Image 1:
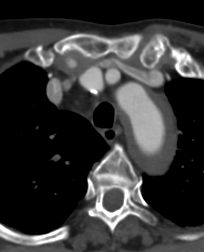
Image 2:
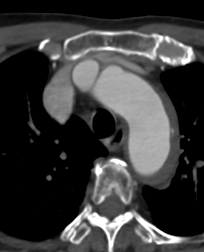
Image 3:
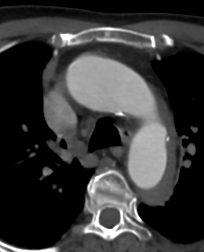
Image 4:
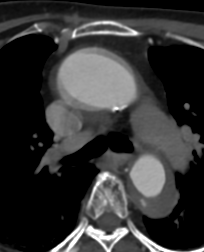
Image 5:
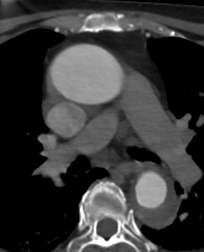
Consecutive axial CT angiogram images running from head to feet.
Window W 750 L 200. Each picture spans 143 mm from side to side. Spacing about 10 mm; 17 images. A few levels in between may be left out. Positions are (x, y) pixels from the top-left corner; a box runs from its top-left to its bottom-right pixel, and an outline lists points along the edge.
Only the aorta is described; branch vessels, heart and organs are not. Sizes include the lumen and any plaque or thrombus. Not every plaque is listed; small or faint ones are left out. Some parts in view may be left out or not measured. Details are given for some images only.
Image 2. Aortic arch outline (85, 60) (95, 61) (102, 68) (110, 65) (118, 66) (152, 84) (169, 97) (178, 127) (178, 152) (171, 174) (160, 184) (145, 184) (130, 172) (125, 154) (129, 131) (128, 121) (102, 102) (102, 94) (95, 86) (78, 86) (74, 82) (73, 70): wall partly thickened by non-enhancing material, seen along its length, about 37 mm in width. Patent lumen: (145, 118). Wall thickening: (159, 176).
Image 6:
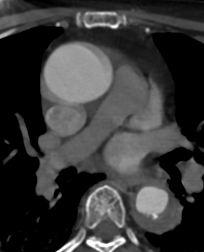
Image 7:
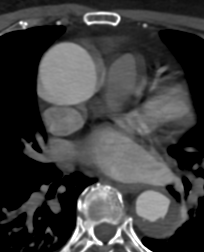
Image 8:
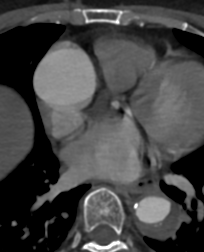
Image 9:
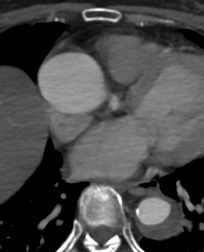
Image 8. Proximal ascending aorta (35, 49)-(94, 108): mild dilatation, diameter about 42 mm. Descending aorta (131, 193)-(179, 239): non-enhancing thickening of the wall that narrows the lumen, measuring 37 by 31 mm. Patent lumen: (152, 209), on the right anterior side, taking 40% of the vessel's area. Wall thickening: (140, 197), along the anterior wall; (170, 224), along the left posterior wall.
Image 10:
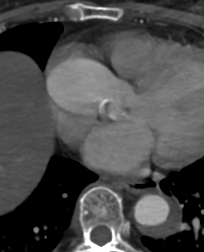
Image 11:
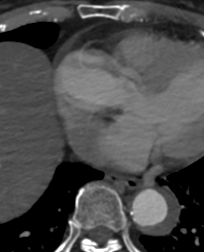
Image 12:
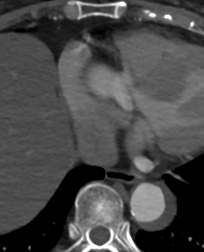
Image 10. Descending aorta (130, 195)-(180, 237): non-enhancing thickening of the wall, measuring 36 by 30 mm. Patent lumen: (151, 210), on the right anterior side, 45% of the cross-section. Wall thickening: (165, 228), along the left posterior wall.
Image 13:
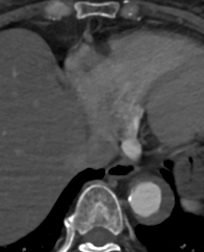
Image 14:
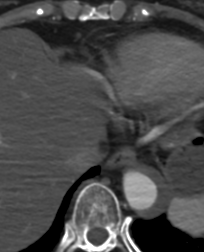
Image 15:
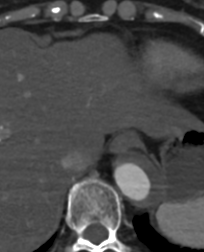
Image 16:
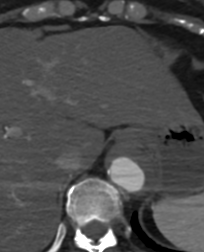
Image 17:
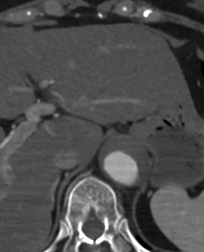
Image 13. Descending aorta (127, 173)-(172, 223): non-enhancing thickening of the wall, 37 x 32 mm. Patent lumen: (145, 199), 45% of the cross-section. Wall thickening: (165, 204), around most of the circumference.
Conclusion:
Non-enhancing wall thickening of the aortic arch and descending aorta, seen from images 1 to 17. Mild dilatation of the ascending aorta, seen from images 5 to 9. Aortic wall calcification.